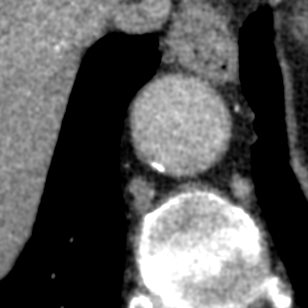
Transverse CT image through the aorta.
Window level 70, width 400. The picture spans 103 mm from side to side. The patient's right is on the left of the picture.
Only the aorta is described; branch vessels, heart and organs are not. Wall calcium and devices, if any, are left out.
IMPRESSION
Contrast-enhanced, venous phase. The aortic blood measures about 140 HU. No aneurysm or dissection.